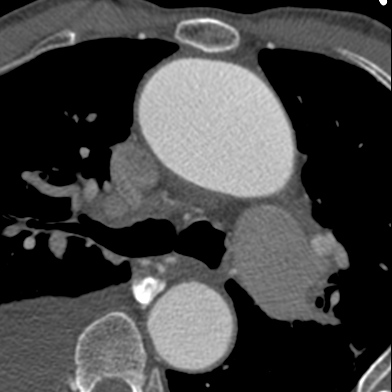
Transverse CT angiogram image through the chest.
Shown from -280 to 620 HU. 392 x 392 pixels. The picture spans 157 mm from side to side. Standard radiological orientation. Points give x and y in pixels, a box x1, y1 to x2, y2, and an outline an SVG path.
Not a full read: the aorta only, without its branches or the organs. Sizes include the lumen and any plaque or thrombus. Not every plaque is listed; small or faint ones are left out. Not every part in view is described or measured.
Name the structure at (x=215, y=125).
Patent lumen of the ascending aorta.
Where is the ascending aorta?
x1=138 y1=59 x2=294 y2=196.
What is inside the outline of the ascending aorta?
Patent lumen: about 390 HU.
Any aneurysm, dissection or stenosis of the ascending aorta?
Aneurysm.
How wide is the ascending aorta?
About 50 mm wide, cut at a slant.
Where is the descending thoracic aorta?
x1=148 y1=282 x2=232 y2=370.
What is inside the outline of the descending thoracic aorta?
Patent lumen: near 350 HU.
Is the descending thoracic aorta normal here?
Dilated; no dissection or stenosis.
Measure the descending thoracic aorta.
About 35 mm across.